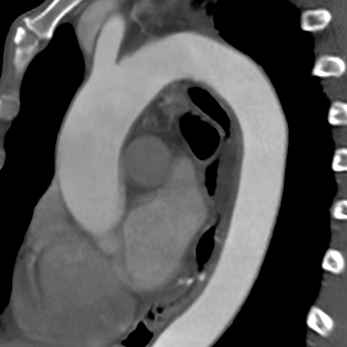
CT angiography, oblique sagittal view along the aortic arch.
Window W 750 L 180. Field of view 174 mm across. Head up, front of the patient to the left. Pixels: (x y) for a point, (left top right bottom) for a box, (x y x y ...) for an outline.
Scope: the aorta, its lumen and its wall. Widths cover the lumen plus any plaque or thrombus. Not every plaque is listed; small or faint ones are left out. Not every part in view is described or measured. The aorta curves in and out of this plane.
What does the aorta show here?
Aorta from the ascending part to the diaphragm outline (178 33 200 35 247 58 284 122 281 183 263 254 243 299 207 346 152 345 202 294 228 236 244 157 242 128 228 101 191 75 160 87 121 140 117 197 64 197 58 164 66 120 94 68 109 60 120 63): not aneurysmal, dissected or narrowed, up to about 30 mm wide on this picture.